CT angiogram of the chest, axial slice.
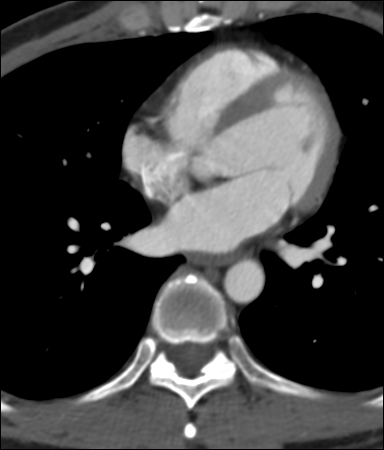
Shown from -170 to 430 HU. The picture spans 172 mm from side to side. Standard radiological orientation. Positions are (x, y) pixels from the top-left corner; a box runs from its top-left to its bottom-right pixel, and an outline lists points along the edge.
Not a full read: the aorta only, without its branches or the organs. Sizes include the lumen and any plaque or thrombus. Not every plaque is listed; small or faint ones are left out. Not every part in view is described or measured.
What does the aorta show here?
Descending aorta (227, 261)-(261, 300): normal, 18 x 16 mm.